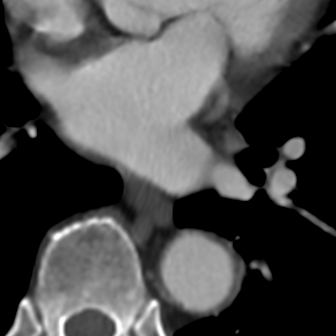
Axial CT angiogram image of the chest.
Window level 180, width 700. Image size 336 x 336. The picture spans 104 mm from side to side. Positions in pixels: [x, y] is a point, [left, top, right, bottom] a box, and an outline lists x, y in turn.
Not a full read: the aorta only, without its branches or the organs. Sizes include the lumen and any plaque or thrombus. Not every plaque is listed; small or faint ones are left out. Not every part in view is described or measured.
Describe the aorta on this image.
[{"segment": "descending aorta", "location": "[164, 237, 237, 307]", "finding": "not aneurysmal, dissected or narrowed", "size": "about 22 mm across"}]